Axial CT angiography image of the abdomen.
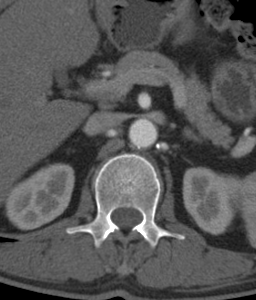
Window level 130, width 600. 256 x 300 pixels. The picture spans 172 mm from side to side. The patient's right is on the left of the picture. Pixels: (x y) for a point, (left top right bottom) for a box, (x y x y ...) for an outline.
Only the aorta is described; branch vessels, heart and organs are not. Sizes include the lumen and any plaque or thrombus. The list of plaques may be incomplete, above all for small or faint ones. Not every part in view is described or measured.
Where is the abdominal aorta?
Outline (140 119 145 119 155 129 155 141 146 146 138 146 130 137 131 127).
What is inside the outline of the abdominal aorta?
Patent lumen: near 250 HU.
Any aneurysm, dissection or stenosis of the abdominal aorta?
Single lumen, without aneurysm or stenosis.
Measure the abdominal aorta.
Diameter about 18 mm.